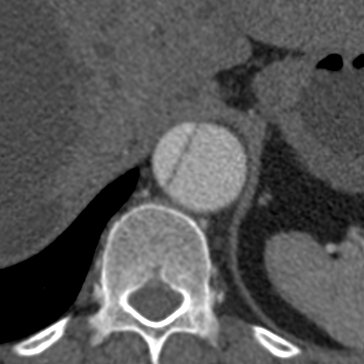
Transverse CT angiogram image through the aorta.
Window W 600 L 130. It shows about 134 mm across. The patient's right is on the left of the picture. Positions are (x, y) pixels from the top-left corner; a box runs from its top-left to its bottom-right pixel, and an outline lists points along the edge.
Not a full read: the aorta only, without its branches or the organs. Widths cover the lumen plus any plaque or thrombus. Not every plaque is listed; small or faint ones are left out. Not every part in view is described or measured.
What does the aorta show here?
Aorta (154, 124)-(244, 209): dissection, with two lumens, diameter about 33 mm. True lumen: outline (182, 124) (192, 124) (194, 129) (186, 135) (180, 156) (169, 176) (161, 183) (154, 170) (154, 155) (161, 139), on the right anterior side. False lumen: outline (205, 126) (218, 130) (222, 128) (237, 141) (240, 157) (244, 159) (244, 170) (238, 178) (240, 187) (232, 198) (213, 208) (196, 208) (181, 203) (169, 191) (169, 186) (178, 175) (183, 156) (192, 150) (192, 137), on the left posterior side, near 200 HU.